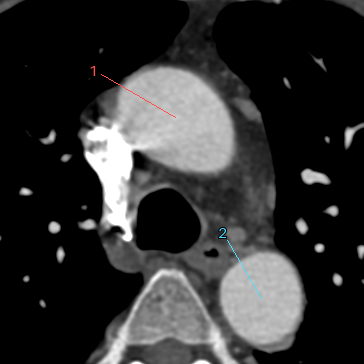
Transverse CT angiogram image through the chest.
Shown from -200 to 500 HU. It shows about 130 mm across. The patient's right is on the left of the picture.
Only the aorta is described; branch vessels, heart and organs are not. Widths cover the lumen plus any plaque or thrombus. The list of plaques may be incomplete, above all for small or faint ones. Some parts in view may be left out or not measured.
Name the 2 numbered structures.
1. Contrast-filled lumen of the ascending aorta.
2. Contrast-filled lumen of the descending aorta.
No aneurysm, dissection or stenosis here.